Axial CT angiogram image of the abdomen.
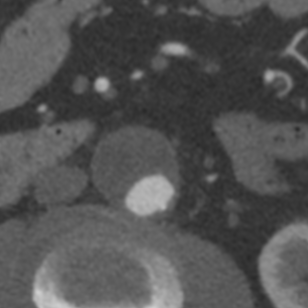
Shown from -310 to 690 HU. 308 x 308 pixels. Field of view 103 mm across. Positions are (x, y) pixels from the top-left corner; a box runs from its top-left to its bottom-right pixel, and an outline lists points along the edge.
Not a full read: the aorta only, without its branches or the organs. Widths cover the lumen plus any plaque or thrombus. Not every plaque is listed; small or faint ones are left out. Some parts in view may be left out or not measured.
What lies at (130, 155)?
False lumen of the abdominal aorta.
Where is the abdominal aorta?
(93, 125)-(182, 214).
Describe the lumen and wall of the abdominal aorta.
True lumen: outline (153, 175) (160, 175) (170, 183) (172, 196) (161, 210) (135, 214) (127, 207) (125, 199) (136, 183), on the left posterior side, about 380 HU. False lumen: (130, 155), about 20 HU.
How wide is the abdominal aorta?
31 x 30 mm.
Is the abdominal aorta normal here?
Dissection.